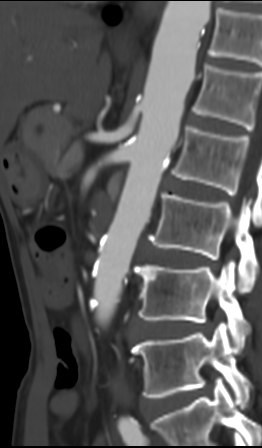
Sagittal CT angiogram reformat of the abdominal aorta.
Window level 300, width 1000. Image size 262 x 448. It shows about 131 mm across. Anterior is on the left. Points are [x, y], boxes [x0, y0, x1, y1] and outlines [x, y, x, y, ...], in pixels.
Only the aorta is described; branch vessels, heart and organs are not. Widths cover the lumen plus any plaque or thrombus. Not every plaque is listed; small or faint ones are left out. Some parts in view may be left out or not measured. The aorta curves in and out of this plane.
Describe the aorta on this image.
Aorta from the descending thoracic part to the abdominal part outline [167, 1, 211, 3, 207, 13, 211, 24, 180, 119, 174, 156, 160, 178, 152, 216, 133, 251, 128, 281, 108, 322, 97, 324, 91, 303, 96, 250, 124, 186, 130, 152, 126, 146, 138, 129, 137, 110, 152, 56, 156, 18]: no aneurysm, dissection or stenosis, up to about 25 mm wide on this picture. Wall calcification: [94, 303]; [96, 266]; [103, 240]; [131, 141]; [165, 163].